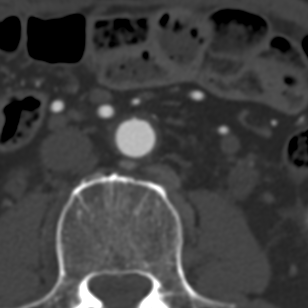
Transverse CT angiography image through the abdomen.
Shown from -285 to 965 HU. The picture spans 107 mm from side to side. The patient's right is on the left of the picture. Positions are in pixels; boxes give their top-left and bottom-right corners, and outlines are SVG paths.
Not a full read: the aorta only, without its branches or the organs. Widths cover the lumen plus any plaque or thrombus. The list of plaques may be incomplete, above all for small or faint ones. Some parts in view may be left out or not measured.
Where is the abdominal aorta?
x1=115 y1=118 x2=154 y2=157.
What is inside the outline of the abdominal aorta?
Patent lumen: near 620 HU.
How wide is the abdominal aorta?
Diameter about 14 mm.
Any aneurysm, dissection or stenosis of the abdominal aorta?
No aneurysm, dissection or stenosis.